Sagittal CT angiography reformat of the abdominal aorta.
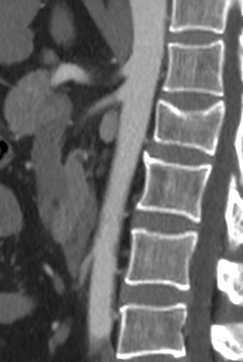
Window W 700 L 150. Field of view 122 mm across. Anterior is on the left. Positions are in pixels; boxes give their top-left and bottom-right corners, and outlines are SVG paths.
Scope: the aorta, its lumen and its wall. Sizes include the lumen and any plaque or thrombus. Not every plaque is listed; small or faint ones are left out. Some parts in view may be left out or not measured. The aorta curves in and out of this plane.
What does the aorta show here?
Aorta from the descending thoracic part to the abdominal part outline M130 0H164L163 37L144 134L126 179L111 247L109 328L105 335H92L94 249L121 140L125 101L118 96L129 79L123 69L133 55L136 39Z: unremarkable, greatest width here about 15 mm.